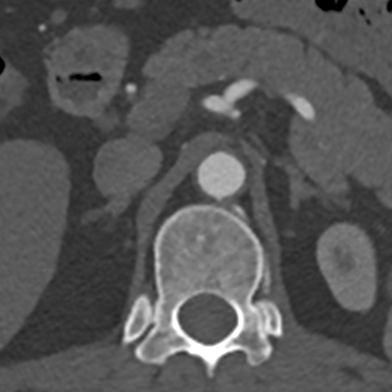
Axial CT angiogram image of the aorta.
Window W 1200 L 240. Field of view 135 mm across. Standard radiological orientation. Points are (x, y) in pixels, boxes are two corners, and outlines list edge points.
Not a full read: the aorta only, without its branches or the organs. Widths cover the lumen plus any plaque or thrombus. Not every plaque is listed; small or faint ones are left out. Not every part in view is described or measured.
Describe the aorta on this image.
Aorta (198, 152)-(244, 196): unremarkable, diameter about 16 mm.